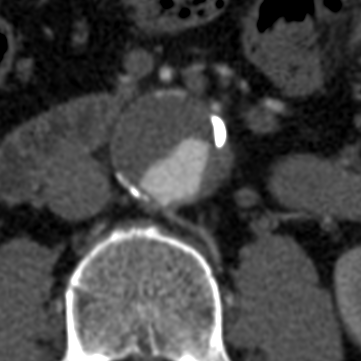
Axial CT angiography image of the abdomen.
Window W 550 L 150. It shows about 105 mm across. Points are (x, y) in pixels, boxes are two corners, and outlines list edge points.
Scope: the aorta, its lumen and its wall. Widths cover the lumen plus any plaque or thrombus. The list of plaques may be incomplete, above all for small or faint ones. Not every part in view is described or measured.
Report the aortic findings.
Abdominal aorta: (114, 88)-(231, 207)
- finding: aneurysm
- size: 35 x 34 mm
- contrast-filled lumen: outline (188, 137) (210, 144) (199, 190) (189, 200) (161, 205) (140, 189) (140, 178) (156, 160) (166, 157) (168, 150), on the posterior side
- non-calcified plaque or thrombus: outline (166, 90) (173, 98) (184, 100) (186, 91) (192, 91) (211, 104) (203, 112) (210, 123) (212, 140) (182, 138) (166, 151) (166, 156) (156, 159) (139, 180) (128, 179) (117, 170) (114, 160) (121, 121) (138, 102), on the right anterior side; outline (227, 142) (231, 144) (231, 158) (222, 181) (208, 195) (197, 198) (209, 148) (224, 150), along the left posterior wall
- calcified plaque: (135, 192), along the right posterior wall; (219, 127), along the left anterior wall